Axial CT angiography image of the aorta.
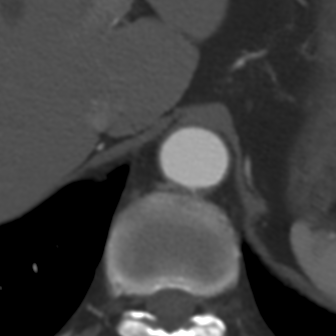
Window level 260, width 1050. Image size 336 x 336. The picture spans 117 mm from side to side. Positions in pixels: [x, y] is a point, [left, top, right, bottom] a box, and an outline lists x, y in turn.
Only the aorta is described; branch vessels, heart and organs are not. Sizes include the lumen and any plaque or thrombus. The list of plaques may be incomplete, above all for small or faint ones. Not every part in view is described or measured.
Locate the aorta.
[160, 128, 227, 195].
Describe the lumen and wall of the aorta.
Patent lumen: near 420 HU.
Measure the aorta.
24 x 23 mm.
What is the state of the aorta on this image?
Single lumen, without aneurysm or stenosis.